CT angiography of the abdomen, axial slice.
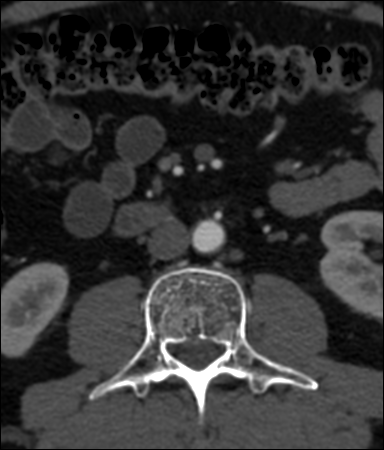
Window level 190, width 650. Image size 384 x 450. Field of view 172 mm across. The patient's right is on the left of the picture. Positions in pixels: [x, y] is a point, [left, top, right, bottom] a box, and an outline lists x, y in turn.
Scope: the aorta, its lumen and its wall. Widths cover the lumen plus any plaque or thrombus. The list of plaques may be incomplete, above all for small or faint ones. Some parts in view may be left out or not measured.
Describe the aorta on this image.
Abdominal aorta outline [203, 222, 213, 222, 221, 230, 221, 242, 212, 249, 199, 249, 195, 245, 195, 231]: unremarkable, 14 x 12 mm. Contrast-filled lumen: near 290 HU.